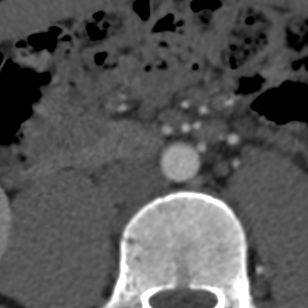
Transverse CT angiography image through the abdomen.
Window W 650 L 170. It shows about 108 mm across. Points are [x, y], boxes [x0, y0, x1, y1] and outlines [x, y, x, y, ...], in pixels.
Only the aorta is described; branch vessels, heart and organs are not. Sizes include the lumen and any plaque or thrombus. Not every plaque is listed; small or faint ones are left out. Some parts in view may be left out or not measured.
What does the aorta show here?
Abdominal aorta [162, 147, 197, 178]: unremarkable, measuring 13 by 11 mm. Lumen: near 250 HU.